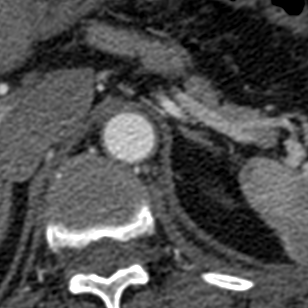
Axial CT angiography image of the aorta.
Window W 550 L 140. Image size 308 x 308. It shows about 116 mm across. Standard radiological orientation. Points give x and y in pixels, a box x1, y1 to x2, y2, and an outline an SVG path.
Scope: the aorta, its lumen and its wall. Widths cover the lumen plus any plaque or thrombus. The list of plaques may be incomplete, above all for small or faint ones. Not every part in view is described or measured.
Findings:
Aorta outline M121 113L139 115L152 128V147L140 159H119L104 144V130L108 122Z: single lumen, without aneurysm or stenosis, about 19 mm across. Patent lumen: about 270 HU.
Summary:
No aneurysm, dissection or stenosis here.